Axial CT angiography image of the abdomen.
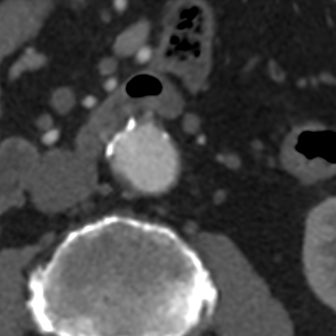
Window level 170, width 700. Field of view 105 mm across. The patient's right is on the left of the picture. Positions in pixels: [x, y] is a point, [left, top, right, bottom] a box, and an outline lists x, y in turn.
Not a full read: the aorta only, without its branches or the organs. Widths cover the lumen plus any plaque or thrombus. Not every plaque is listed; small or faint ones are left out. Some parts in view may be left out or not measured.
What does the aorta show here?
Abdominal aorta outline [134, 125, 158, 125, 171, 140, 176, 170, 165, 188, 138, 188, 114, 166, 110, 156, 112, 138, 123, 127]: not aneurysmal, dissected or narrowed, 23 x 19 mm. Calcified plaque: [110, 150], on the right anterior side.